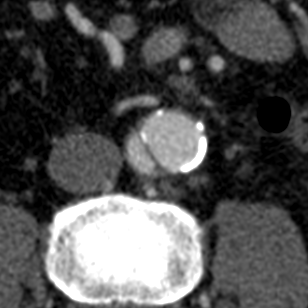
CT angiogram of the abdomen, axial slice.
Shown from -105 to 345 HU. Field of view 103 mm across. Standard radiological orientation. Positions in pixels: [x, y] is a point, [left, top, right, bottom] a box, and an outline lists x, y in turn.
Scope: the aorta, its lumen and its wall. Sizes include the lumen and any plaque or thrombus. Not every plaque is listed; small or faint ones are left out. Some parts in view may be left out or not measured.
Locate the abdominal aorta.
Outline [158, 109, 198, 117, 202, 121, 206, 154, 190, 172, 170, 172, 164, 168, 140, 172, 129, 161, 129, 140].
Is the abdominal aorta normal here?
Dissection, with two lumens.
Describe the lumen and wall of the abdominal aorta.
True lumen: outline [167, 112, 188, 117, 196, 137, 195, 142, 188, 142, 194, 146, 194, 154, 185, 161, 178, 158, 179, 165, 174, 172, 159, 163, 155, 143, 141, 131, 148, 119, 158, 121], about 200 HU. False lumen: outline [136, 133, 144, 141, 150, 139, 154, 143, 153, 148, 144, 146, 154, 163, 151, 172, 140, 172, 129, 161, 127, 144], on the right side, about 180 HU. Calcified plaque: [203, 145], on the left side.
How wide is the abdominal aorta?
Measuring 28 by 21 mm.